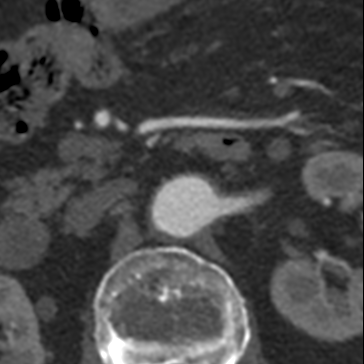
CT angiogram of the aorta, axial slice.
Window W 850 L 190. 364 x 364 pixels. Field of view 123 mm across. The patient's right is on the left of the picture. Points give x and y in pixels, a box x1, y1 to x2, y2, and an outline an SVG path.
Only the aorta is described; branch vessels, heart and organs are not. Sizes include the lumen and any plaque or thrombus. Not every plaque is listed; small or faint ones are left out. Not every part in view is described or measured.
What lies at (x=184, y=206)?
Contrast-filled lumen of the aorta.
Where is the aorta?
Outline M181 173L210 177L222 193L224 213L204 233L171 243L149 229L147 203L165 179Z.
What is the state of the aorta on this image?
Not aneurysmal, dissected or narrowed.
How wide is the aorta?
Short axis about 22 mm (oblique cut).
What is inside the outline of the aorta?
Contrast-filled lumen: about 350 HU.